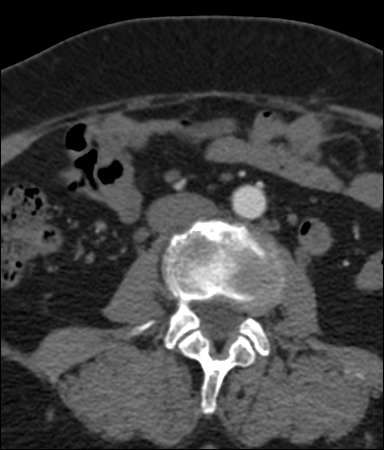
Transverse CT angiography image through the abdomen.
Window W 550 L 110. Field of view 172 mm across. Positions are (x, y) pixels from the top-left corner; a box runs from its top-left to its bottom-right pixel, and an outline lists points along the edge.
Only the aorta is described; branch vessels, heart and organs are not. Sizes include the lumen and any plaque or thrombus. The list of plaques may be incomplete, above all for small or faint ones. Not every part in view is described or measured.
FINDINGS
Abdominal aorta (234, 188)-(263, 216): normal, measuring 14 by 13 mm.
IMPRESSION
Normal aorta here.